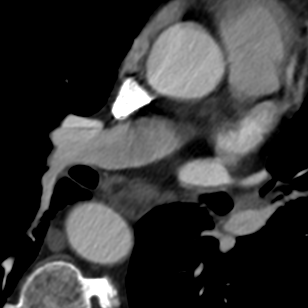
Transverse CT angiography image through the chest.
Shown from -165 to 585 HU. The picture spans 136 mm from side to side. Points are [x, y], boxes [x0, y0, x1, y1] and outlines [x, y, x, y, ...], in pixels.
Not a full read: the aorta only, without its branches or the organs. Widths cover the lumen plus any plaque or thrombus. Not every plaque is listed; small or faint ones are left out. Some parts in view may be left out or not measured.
Findings:
Ascending aorta [146, 28, 218, 99]: not aneurysmal, dissected or narrowed, 34 x 32 mm.
Descending thoracic aorta [67, 203, 131, 263]: single lumen, without aneurysm or stenosis, short axis about 25 mm (oblique cut). Lumen: near 300 HU.
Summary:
No aneurysm, dissection or stenosis here.